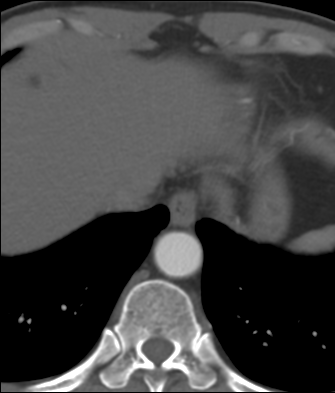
CT angiogram of the chest, axial slice.
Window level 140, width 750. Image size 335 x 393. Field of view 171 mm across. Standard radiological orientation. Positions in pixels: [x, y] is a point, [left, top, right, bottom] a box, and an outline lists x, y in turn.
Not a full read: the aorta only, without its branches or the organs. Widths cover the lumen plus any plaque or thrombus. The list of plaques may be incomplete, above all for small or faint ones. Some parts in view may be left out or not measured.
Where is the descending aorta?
Outline [169, 233, 185, 233, 197, 241, 199, 262, 190, 273, 166, 274, 157, 263, 157, 244].
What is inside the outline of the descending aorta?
Lumen: near 300 HU.
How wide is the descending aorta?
23 x 22 mm.
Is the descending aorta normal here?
Not aneurysmal, dissected or narrowed.